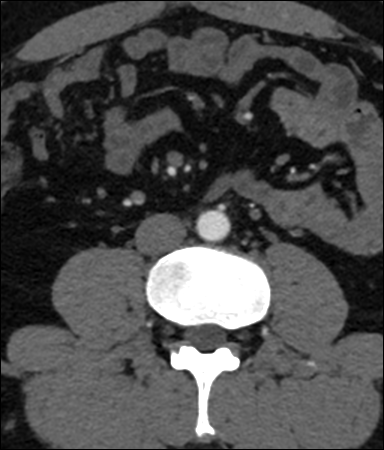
Transverse CT angiography image through the abdomen.
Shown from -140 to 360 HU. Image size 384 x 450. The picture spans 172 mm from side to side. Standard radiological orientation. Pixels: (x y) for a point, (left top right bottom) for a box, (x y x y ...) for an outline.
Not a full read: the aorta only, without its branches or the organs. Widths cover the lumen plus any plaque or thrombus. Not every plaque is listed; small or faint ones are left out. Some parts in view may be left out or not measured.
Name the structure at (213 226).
Patent lumen of the abdominal aorta.
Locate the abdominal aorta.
Outline (208 212 221 213 227 221 227 230 218 239 207 239 198 228 198 222).
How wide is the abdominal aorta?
Measuring 14 by 12 mm.
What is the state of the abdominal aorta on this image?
Normal.
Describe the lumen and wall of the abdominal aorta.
Patent lumen: about 250 HU.